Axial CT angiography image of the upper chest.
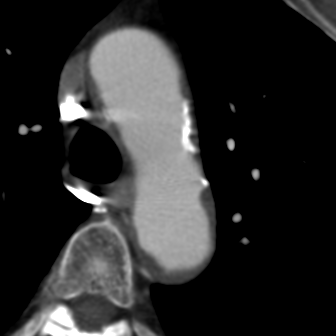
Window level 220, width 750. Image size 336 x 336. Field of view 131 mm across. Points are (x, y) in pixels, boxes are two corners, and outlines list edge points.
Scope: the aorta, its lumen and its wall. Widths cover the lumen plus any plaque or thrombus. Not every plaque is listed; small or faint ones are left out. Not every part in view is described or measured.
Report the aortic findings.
Aortic arch: outline (123, 28) (149, 31) (164, 43) (175, 59) (187, 87) (192, 121) (190, 140) (195, 146) (195, 160) (207, 181) (213, 202) (213, 235) (209, 258) (190, 276) (176, 281) (157, 279) (136, 248) (131, 224) (135, 164) (114, 136) (87, 82) (88, 59) (92, 48) (107, 33)
- finding: mild dilatation
- size: seen along its length, about 35 mm in width
- non-calcified wall material: (93, 89); outline (142, 250) (166, 273) (183, 270) (193, 272) (176, 281) (161, 281) (148, 268) (140, 253); outline (207, 188) (213, 202) (212, 221) (202, 202) (202, 191)
- calcified plaque: (186, 132); (204, 182)